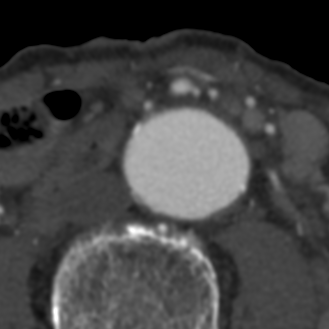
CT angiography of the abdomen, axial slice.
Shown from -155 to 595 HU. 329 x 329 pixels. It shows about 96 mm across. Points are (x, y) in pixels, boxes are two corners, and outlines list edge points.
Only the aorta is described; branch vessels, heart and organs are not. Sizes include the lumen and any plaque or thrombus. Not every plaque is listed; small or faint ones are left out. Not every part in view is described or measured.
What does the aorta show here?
Abdominal aorta (123, 107)-(248, 219): aneurysmal, about 35 mm across. Lumen: about 340 HU.